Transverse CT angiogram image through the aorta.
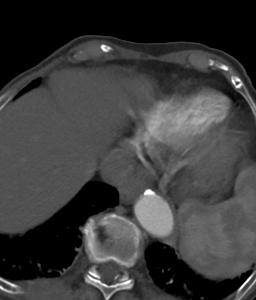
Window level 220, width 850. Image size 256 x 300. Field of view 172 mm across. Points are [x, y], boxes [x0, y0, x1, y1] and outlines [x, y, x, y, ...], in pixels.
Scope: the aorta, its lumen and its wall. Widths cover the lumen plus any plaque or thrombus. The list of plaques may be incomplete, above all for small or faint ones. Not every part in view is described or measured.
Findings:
Aorta [135, 189, 171, 234]: not aneurysmal, dissected or narrowed, short axis about 22 mm (oblique cut). Wall calcification: [147, 192], along the anterior wall.
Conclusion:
No aneurysm, dissection or stenosis here. Atherosclerosis, with aortic wall calcification.